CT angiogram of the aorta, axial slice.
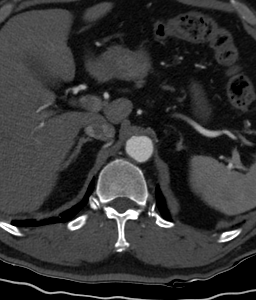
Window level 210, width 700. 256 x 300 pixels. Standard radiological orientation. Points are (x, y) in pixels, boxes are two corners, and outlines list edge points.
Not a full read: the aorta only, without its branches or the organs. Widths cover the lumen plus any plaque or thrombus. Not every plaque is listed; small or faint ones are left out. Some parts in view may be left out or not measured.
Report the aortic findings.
Aorta: (127, 136)-(152, 161)
- finding: no aneurysm, dissection or stenosis